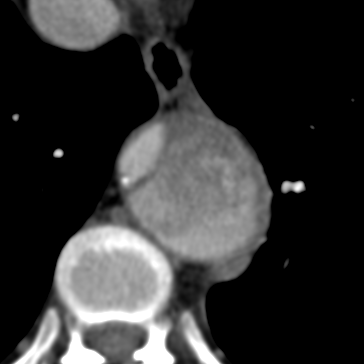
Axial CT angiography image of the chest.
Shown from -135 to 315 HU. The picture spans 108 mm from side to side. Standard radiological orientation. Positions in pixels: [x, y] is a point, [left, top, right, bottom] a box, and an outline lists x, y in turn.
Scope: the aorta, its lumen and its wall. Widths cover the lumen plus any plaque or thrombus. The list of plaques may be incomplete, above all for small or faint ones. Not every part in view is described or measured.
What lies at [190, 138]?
Non-calcified plaque or thrombus in the descending thoracic aorta.
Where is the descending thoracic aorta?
[121, 113, 271, 263].
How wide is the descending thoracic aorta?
Measuring 50 by 38 mm.
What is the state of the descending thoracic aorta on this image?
Dissection.
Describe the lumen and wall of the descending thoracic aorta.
True lumen: outline [156, 124, 163, 127, 163, 142, 154, 167, 135, 179, 124, 175, 123, 152], on the right anterior side, about 160 HU. False lumen: [215, 234], on the posterior side; [228, 179], on the left side. Non-calcified plaque or thrombus: [190, 138], on the anterior side.